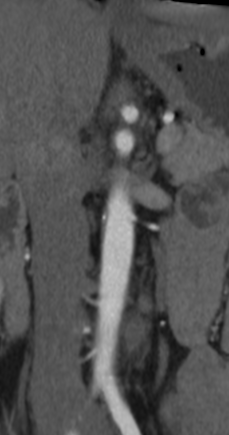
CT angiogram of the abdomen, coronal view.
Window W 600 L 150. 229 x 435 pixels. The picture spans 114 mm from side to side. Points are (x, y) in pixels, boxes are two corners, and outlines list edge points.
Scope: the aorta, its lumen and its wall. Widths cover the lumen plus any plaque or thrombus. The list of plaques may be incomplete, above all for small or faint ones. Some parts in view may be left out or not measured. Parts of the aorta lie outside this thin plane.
Findings:
Abdominal aorta outline (113, 181) (129, 185) (130, 190) (123, 192) (127, 202) (134, 204) (138, 240) (117, 322) (119, 395) (104, 395) (101, 387) (92, 385) (92, 347) (100, 323) (99, 219) (114, 193) (108, 190): not aneurysmal, dissected or narrowed, up to about 18 mm wide on this picture. Contrast-filled lumen: outline (116, 188) (122, 189) (135, 218) (131, 221) (130, 264) (120, 317) (116, 326) (111, 374) (107, 376) (108, 381) (114, 380) (118, 394) (105, 395) (101, 387) (95, 386) (97, 358) (95, 349) (99, 342) (100, 287) (105, 227) (108, 220) (109, 201), about 280 HU. Non-calcified plaque or thrombus: (102, 229); (105, 210); (116, 355).
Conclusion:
No aneurysm, dissection or stenosis here. Atherosclerosis, with non-calcified plaque or thrombus.